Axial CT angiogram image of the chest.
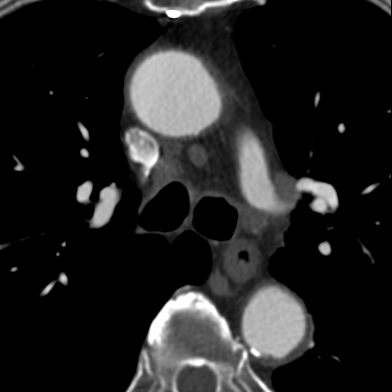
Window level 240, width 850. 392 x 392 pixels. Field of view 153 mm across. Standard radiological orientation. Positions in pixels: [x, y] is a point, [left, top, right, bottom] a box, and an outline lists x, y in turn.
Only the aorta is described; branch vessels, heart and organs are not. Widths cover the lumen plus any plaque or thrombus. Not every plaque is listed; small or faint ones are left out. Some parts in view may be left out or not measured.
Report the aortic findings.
Ascending aorta [132, 52, 219, 134]: not aneurysmal, dissected or narrowed, about 33 mm across.
Descending thoracic aorta [242, 289, 307, 361]: single lumen, without aneurysm or stenosis, 28 x 26 mm. Patent lumen: about 420 HU. Non-calcified plaque or thrombus: outline [304, 332, 307, 333, 307, 340, 295, 357, 286, 361, 261, 359, 262, 353, 282, 357, 297, 344], on the left posterior side. Wall calcification: [254, 351], along the right posterior wall.